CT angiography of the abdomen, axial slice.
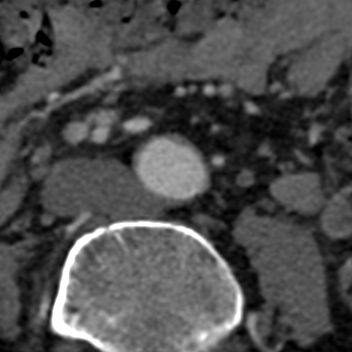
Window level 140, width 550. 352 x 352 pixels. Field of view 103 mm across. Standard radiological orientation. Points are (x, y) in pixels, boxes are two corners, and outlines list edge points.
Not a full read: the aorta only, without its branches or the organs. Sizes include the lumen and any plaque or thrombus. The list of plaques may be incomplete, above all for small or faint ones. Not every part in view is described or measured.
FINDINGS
Abdominal aorta outline (153, 141) (170, 141) (195, 155) (202, 166) (202, 179) (193, 195) (158, 193) (141, 178) (141, 155): single lumen, without aneurysm or stenosis, about 16 mm wide, cut at a slant. Contrast-filled lumen: about 210 HU.
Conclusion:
No aneurysm, dissection or stenosis here.